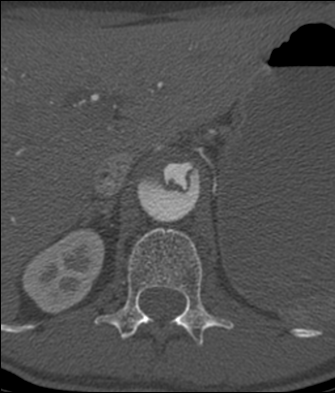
Axial CT angiography image of the aorta.
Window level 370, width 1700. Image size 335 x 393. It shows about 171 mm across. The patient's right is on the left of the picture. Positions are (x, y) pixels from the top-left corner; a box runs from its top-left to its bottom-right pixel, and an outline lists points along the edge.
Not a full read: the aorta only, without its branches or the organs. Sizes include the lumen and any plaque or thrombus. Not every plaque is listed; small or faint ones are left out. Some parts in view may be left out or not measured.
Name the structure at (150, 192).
False lumen of the aorta.
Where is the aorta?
(138, 162)-(199, 220).
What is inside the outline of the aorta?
True lumen: outline (170, 162) (175, 164) (179, 162) (182, 166) (188, 162) (193, 164) (186, 172) (186, 189) (172, 180) (165, 182) (164, 174) (166, 173) (163, 170), on the anterior side. False lumen: outline (195, 176) (199, 181) (199, 189) (196, 191) (198, 197) (194, 207) (181, 218) (175, 220) (173, 216) (171, 220) (157, 220) (149, 215) (140, 204) (138, 185) (142, 178) (152, 182) (157, 181) (165, 190) (177, 190) (179, 193) (181, 191) (184, 193) (190, 188), along the right posterior wall, about 500 HU.
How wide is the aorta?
Measuring 35 by 28 mm.
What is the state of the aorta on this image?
Dissected, with a true and a false lumen.